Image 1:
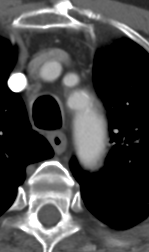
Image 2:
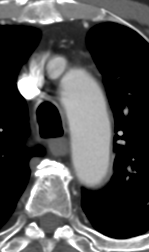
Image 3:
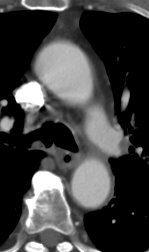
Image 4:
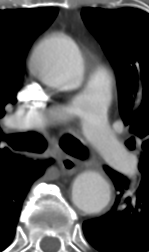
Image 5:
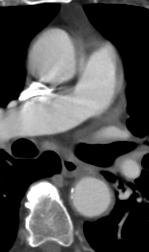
Consecutive axial CT angiogram images running from head to feet.
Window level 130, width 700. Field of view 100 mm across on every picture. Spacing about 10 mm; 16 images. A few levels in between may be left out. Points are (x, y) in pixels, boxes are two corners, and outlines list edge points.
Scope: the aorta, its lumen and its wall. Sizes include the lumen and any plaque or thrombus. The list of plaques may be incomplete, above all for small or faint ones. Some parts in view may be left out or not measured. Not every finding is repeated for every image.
Image 4. Ascending aorta (34, 37)-(82, 90): slightly wide (borderline), with no dissection or stenosis, measuring 38 by 32 mm. Descending thoracic aorta (72, 172)-(113, 215): not aneurysmal, dissected or narrowed, about 30 mm across. Contrast-filled lumen: (90, 192). Non-calcified wall material: (106, 208), along the left posterior wall.
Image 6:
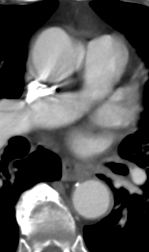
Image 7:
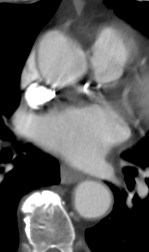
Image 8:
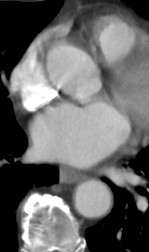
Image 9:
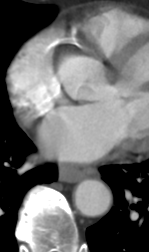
Image 6. Proximal ascending aorta (34, 30)-(77, 82): single lumen, without aneurysm or stenosis, about 32 mm across. Descending thoracic aorta (71, 181)-(112, 220): no aneurysm, dissection or stenosis, measuring 29 by 26 mm. Contrast-filled lumen: (91, 199). Non-calcified wall material: (109, 207), on the left posterior side. Wall calcification: (77, 184), along the right anterior wall.
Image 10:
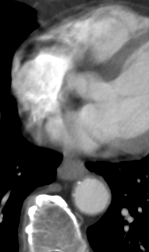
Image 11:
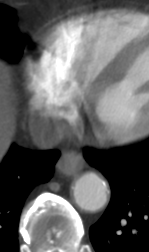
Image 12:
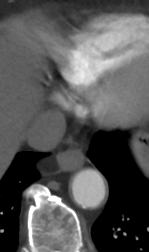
Image 10. Descending thoracic aorta (73, 175)-(108, 211): not aneurysmal, dissected or narrowed, about 25 mm across. Contrast-filled lumen: (90, 196).
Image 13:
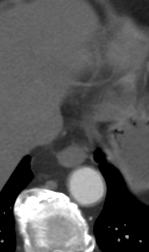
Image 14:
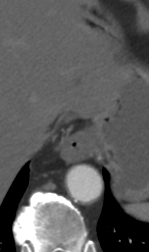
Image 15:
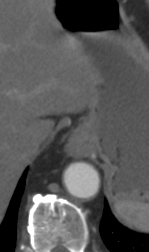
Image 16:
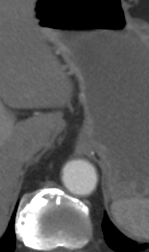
Image 16. Aorta (63, 161)-(95, 193): single lumen, without aneurysm or stenosis, about 22 mm across.
IMPRESSION
Borderline calibre of the ascending aorta, seen on image 4. No dissection or stenosis on these images. Atherosclerosis, with calcified plaque and non-calcified plaque or thrombus.